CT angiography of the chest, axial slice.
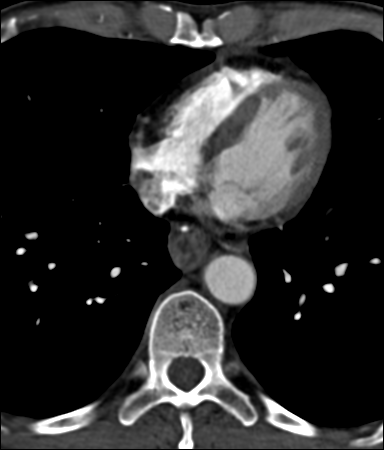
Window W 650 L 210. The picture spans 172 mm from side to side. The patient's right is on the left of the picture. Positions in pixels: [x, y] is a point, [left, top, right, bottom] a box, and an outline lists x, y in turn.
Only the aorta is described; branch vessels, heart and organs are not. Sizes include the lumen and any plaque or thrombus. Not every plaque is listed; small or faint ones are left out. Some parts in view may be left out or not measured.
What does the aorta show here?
Descending aorta: outline [220, 257, 239, 258, 251, 267, 252, 287, 244, 300, 225, 302, 210, 290, 206, 271, 209, 265]
- finding: not aneurysmal, dissected or narrowed
- size: 22 x 20 mm